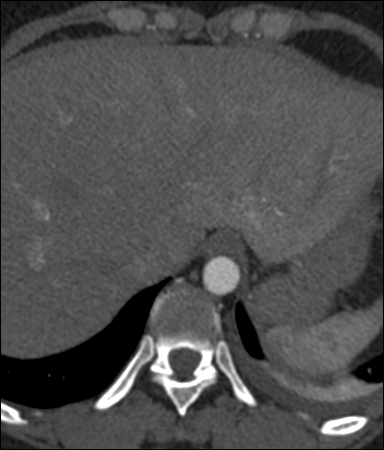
CT angiography of the aorta, axial slice.
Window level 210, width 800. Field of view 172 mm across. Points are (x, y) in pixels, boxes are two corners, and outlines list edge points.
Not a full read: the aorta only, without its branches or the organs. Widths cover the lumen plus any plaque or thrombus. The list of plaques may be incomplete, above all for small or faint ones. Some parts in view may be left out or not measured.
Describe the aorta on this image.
Aorta outline (217, 257) (234, 261) (242, 273) (239, 287) (231, 293) (216, 293) (204, 282) (204, 267): unremarkable, about 17 mm across.